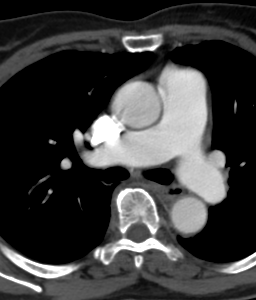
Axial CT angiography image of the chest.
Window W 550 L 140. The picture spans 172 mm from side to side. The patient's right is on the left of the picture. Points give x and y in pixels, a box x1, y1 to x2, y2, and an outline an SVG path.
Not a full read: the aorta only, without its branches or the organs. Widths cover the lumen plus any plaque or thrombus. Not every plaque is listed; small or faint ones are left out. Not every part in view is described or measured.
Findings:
Ascending aorta outline M132 82L146 83L159 92L161 99L157 117L151 123L141 127L124 125L118 122L112 113V103L118 92L125 85Z: single lumen, without aneurysm or stenosis, measuring 34 by 30 mm.
Descending thoracic aorta outline M185 198H194L200 201L205 210L203 223L194 231L180 230L175 225L172 218V211L175 204Z: single lumen, without aneurysm or stenosis, about 23 mm across. Patent lumen: near 240 HU.
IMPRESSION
No aneurysm, dissection or stenosis here.